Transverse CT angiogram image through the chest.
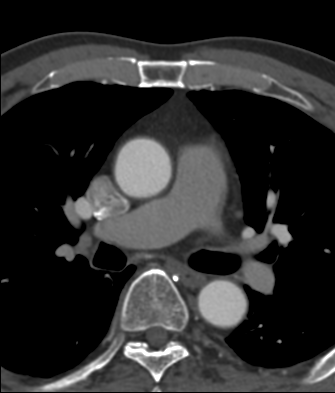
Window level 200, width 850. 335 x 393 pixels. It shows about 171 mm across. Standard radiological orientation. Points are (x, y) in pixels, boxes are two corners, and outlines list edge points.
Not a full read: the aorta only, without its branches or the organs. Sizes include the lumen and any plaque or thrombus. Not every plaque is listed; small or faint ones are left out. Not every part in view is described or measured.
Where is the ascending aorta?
Outline (134, 139) (156, 141) (167, 152) (171, 164) (171, 175) (164, 188) (147, 197) (135, 197) (125, 193) (115, 179) (115, 163) (118, 153) (129, 141).
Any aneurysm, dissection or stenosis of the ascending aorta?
Not aneurysmal, dissected or narrowed.
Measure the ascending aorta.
About 30 mm across.
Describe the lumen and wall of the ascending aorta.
Patent lumen: about 350 HU.
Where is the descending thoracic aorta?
Outline (214, 280) (227, 280) (244, 295) (245, 311) (235, 324) (228, 326) (212, 324) (199, 311) (200, 291).
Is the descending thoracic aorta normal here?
No aneurysm, dissection or stenosis.
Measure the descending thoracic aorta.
About 24 mm across.
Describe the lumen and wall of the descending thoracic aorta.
Patent lumen: about 350 HU.